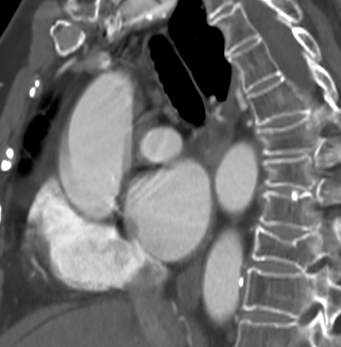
CT angiography, oblique sagittal view along the aortic arch.
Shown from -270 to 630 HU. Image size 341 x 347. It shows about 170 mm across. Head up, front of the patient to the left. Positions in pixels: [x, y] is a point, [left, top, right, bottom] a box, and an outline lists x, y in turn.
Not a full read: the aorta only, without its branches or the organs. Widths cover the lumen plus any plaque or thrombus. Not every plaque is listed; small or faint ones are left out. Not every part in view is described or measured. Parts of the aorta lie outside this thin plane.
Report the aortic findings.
Ascending aorta outline [105, 73, 121, 74, 130, 88, 130, 127, 121, 156, 126, 159, 122, 161, 121, 169, 127, 172, 121, 174, 123, 181, 118, 184, 117, 192, 75, 192, 67, 176, 70, 124, 83, 96]: no aneurysm, dissection or stenosis, up to about 28 mm wide on this picture.
Descending aorta outline [240, 145, 246, 146, 252, 153, 255, 162, 255, 181, 246, 204, 231, 210, 221, 202, 215, 179, 227, 153]: not aneurysmal, dissected or narrowed, up to about 19 mm wide on this picture.
Descending aorta outline [224, 236, 228, 236, 230, 240, 232, 236, 233, 241, 237, 244, 241, 259, 238, 271, 243, 276, 240, 292, 243, 296, 238, 297, 231, 310, 220, 318, 212, 314, 208, 307, 204, 294, 204, 281, 210, 255]: not aneurysmal, dissected or narrowed, greatest width here about 18 mm. Calcified plaque: [241, 282].